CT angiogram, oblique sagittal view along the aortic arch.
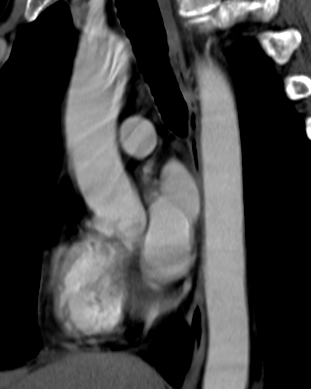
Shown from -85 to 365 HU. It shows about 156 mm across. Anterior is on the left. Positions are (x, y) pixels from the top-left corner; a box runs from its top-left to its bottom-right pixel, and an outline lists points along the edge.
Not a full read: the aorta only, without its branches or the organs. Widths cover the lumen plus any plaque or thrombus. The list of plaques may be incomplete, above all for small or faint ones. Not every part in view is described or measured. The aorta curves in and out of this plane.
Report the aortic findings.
Ascending aorta (66, 27)-(129, 166): not aneurysmal, dissected or narrowed, greatest width here about 26 mm.
Aorta from the descending thoracic part to the diaphragm (198, 63)-(248, 388): single lumen, without aneurysm or stenosis, greatest width here about 20 mm.